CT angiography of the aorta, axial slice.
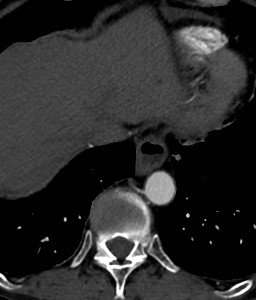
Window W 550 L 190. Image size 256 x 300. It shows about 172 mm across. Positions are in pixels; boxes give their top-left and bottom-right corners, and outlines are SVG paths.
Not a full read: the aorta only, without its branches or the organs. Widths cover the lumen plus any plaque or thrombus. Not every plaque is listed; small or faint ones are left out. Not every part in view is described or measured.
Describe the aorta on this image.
Aorta outline M159 172L166 174L171 179L173 185L171 197L163 203L152 201L146 194L148 179L154 173Z: not aneurysmal, dissected or narrowed, about 20 mm across.